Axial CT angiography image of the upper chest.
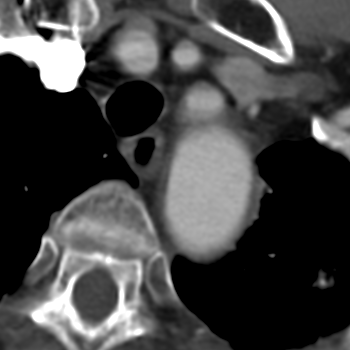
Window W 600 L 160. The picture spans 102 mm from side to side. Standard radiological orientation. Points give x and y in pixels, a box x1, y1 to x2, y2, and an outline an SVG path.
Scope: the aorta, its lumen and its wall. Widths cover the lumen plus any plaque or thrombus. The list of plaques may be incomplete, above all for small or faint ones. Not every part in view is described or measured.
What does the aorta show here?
[{"segment": "aortic arch", "location": "outline M203 122H215L241 141L250 157V192L246 212L229 241L215 250L192 252L175 240L168 226L166 187L175 148Z", "finding": "no aneurysm, dissection or stenosis", "size": "short axis about 25 mm (oblique cut)"}]